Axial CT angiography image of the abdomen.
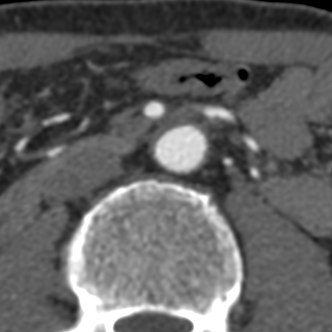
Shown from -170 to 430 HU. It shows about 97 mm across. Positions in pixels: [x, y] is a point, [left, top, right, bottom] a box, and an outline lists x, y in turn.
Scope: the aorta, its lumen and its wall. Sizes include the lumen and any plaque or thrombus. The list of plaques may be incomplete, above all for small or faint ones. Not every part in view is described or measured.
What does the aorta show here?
Abdominal aorta: outline [183, 124, 193, 124, 205, 134, 207, 150, 193, 169, 175, 172, 155, 157, 155, 141, 163, 133, 175, 133]
- finding: not aneurysmal, dissected or narrowed
- size: measuring 16 by 13 mm